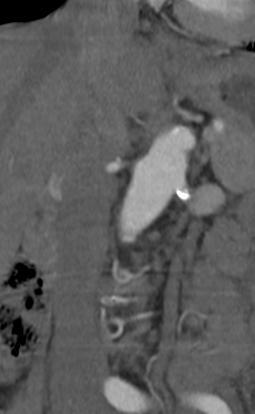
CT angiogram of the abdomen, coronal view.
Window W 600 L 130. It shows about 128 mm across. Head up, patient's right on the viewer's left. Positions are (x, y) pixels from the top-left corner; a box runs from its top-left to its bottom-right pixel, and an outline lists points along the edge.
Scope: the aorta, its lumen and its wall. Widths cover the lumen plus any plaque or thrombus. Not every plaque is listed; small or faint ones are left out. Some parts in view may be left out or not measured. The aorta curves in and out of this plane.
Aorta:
Abdominal aorta outline (173, 127) (179, 128) (179, 136) (184, 149) (184, 177) (169, 194) (158, 213) (142, 228) (135, 230) (134, 233) (128, 233) (122, 228) (122, 212) (135, 174) (156, 140) (166, 136): single lumen, without aneurysm or stenosis, greatest width here about 21 mm.
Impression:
No aneurysm, dissection or stenosis here.